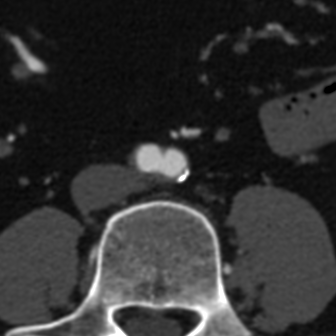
CT angiography of the abdomen, axial slice.
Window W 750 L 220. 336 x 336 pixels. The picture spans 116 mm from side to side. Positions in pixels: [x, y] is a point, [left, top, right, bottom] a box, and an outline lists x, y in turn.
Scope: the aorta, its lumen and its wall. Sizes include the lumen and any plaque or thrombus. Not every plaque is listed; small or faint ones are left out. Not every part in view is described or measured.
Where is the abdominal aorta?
[137, 144, 188, 180].
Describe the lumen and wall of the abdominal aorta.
Patent lumen: near 380 HU. Calcified plaque: [182, 178].
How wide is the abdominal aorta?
Short axis about 9 mm, close to where it divides.
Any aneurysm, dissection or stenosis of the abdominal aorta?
No aneurysm, dissection or stenosis.